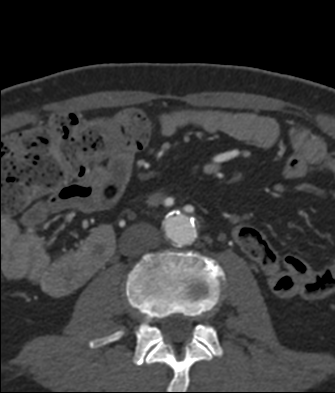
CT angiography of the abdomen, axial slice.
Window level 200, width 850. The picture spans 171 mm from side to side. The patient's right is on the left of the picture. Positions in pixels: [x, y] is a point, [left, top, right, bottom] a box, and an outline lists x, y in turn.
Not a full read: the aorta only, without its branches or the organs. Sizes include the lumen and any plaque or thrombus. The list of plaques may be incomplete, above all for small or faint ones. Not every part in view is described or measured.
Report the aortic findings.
[{"segment": "abdominal aorta", "location": "outline [171, 210, 189, 212, 197, 220, 197, 236, 189, 244, 176, 247, 164, 236, 162, 222]", "finding": "single lumen, without aneurysm or stenosis", "size": "19 x 18 mm", "lumen": "[179, 229], near 320 HU", "wall calcification": "[177, 212], on the right anterior side; [192, 220], on the left side"}]